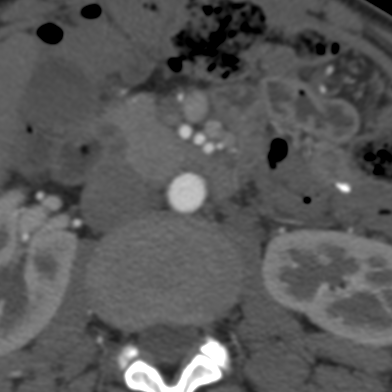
Transverse CT angiogram image through the abdomen.
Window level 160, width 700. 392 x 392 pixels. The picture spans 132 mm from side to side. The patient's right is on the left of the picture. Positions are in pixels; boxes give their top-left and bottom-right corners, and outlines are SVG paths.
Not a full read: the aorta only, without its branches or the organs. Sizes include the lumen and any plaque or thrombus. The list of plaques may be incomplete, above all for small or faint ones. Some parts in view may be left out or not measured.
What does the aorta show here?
Abdominal aorta x1=170 y1=173 x2=204 y2=210: normal, 14 x 12 mm.